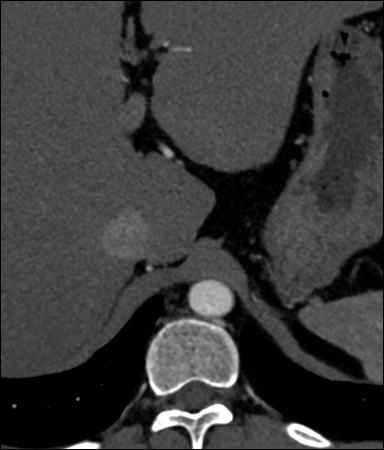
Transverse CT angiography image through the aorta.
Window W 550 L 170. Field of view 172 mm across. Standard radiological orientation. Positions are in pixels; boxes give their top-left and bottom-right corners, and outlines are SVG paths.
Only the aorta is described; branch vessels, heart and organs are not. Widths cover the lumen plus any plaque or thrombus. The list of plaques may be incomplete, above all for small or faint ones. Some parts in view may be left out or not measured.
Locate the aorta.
x1=191 y1=282 x2=230 y2=314.
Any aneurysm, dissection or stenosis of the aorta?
Normal.
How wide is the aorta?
18 x 15 mm.
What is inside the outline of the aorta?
Contrast-filled lumen: about 260 HU.